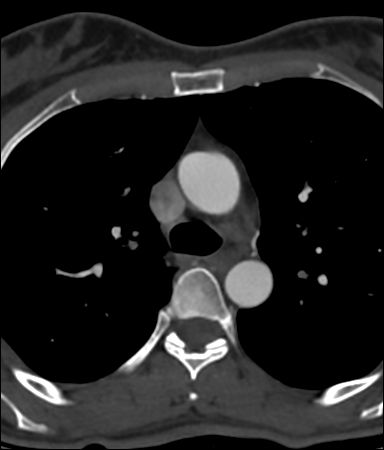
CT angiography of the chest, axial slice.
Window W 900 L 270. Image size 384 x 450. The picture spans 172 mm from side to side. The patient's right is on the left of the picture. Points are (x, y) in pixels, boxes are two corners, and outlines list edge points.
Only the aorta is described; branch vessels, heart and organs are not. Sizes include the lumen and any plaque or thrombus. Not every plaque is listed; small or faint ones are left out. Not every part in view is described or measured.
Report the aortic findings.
Ascending aorta (180, 153)-(237, 212): unremarkable, about 24 mm wide, cut at a slant.
Descending thoracic aorta (227, 263)-(270, 305): normal, about 19 mm across.